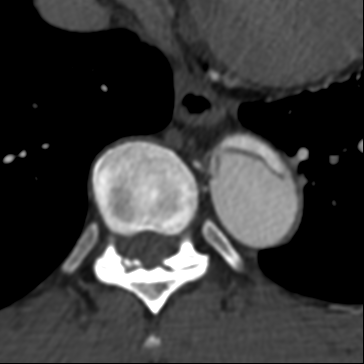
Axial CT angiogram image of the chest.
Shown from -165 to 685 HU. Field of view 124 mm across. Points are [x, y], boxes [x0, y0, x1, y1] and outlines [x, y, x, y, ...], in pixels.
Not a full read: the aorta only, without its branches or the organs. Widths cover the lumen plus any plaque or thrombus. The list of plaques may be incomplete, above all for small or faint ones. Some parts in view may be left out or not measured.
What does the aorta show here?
Descending thoracic aorta: outline [237, 134, 246, 134, 270, 148, 294, 185, 294, 218, 273, 243, 252, 245, 236, 237, 223, 224, 213, 202, 211, 160, 221, 142]
- finding: dissection
- size: short axis about 28 mm (oblique cut)
- true lumen: outline [237, 134, 246, 134, 270, 148, 279, 159, 277, 168, 268, 171, 261, 155, 237, 147, 227, 147, 219, 155, 217, 150, 221, 142], on the anterior side
- false lumen: outline [224, 154, 239, 154, 253, 164, 261, 164, 269, 174, 280, 179, 288, 176, 294, 185, 294, 218, 273, 243, 252, 245, 242, 241, 217, 214, 211, 184, 219, 176], on the posterior side; [281, 169], on the left anterior side